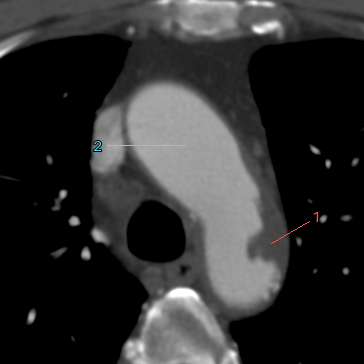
CT angiogram of the upper chest, axial slice.
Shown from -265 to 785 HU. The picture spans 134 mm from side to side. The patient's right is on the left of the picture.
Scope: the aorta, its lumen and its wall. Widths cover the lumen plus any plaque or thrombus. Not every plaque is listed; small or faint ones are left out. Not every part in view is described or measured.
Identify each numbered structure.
1. Non-calcified wall material in the aortic arch.
2. Contrast-filled lumen of the aortic arch.
No aneurysm, dissection or stenosis here. Atherosclerosis, with non-calcified plaque or thrombus.